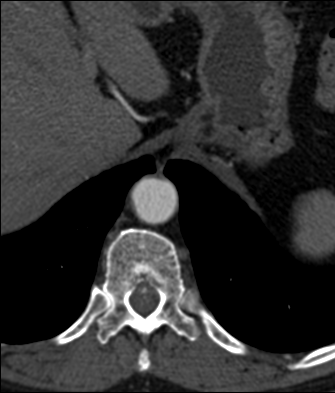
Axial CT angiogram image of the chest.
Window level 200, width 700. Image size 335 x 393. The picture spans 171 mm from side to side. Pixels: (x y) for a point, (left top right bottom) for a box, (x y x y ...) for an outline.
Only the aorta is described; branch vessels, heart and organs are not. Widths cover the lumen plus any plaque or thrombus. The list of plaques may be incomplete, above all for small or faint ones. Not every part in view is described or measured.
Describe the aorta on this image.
[{"segment": "descending aorta", "location": "outline (143 178 166 179 176 191 175 209 162 222 147 222 140 218 131 206 132 190)", "finding": "no aneurysm, dissection or stenosis", "size": "measuring 24 by 24 mm"}]